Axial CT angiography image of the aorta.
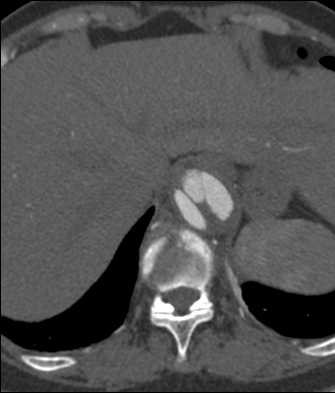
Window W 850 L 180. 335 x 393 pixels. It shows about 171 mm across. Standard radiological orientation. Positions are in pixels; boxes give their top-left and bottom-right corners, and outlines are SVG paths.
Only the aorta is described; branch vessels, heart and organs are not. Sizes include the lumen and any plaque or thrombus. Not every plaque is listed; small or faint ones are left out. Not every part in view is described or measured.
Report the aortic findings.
Aorta: x1=176 y1=172 x2=232 y2=235
- finding: dissected, with a true and a false lumen
- size: about 26 mm wide, cut at a slant
- true lumen: (x=190, y=212), along the right posterior wall
- false lumen: (x=202, y=187), along the anterior wall, about 340 HU
- non-calcified plaque or thrombus: (x=215, y=226), on the posterior side, near 30 HU